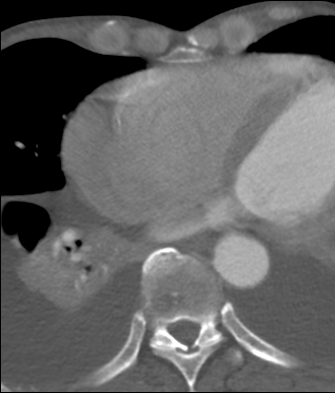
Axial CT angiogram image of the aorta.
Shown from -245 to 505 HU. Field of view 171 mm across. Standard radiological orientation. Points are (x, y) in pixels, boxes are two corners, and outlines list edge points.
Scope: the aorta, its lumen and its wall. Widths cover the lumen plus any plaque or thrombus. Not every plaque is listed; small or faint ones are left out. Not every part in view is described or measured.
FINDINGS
Aorta (215, 234)-(268, 286): single lumen, without aneurysm or stenosis, about 27 mm across.
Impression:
No aneurysm, dissection or stenosis here.